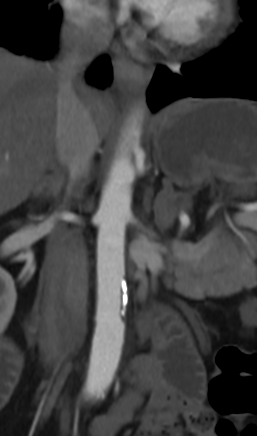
CT angiogram of the abdomen, coronal view.
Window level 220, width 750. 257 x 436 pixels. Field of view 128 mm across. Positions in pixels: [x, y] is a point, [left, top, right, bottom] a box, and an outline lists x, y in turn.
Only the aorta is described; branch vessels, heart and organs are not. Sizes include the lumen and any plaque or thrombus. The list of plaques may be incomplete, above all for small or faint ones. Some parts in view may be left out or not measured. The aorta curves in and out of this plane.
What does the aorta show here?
Abdominal aorta outline [122, 155, 127, 155, 134, 173, 128, 183, 130, 213, 122, 235, 127, 293, 123, 341, 104, 394, 91, 394, 86, 386, 99, 303, 100, 226, 96, 215, 116, 160]: not aneurysmal, dissected or narrowed, up to about 14 mm wide on this picture. Wall calcification: [125, 298].